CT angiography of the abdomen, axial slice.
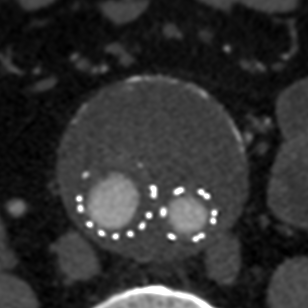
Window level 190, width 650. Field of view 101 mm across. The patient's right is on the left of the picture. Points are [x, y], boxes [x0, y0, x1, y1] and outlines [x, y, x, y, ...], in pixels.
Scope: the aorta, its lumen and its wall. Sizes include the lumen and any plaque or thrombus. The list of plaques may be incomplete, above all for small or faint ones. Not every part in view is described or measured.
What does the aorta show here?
Abdominal aorta: [63, 79, 248, 255]
- finding: aneurysmal dilatation
- size: 62 x 58 mm
- patent lumen: outline [117, 178, 133, 181, 139, 187, 141, 208, 132, 223, 122, 229, 108, 230, 96, 223, 93, 200, 105, 183], on the right posterior side; outline [179, 196, 194, 197, 209, 206, 204, 231, 188, 233, 175, 224, 171, 208], on the left posterior side
- non-calcified wall material: [171, 134], nearly circumferential
Bright stent struts ring the lumen.